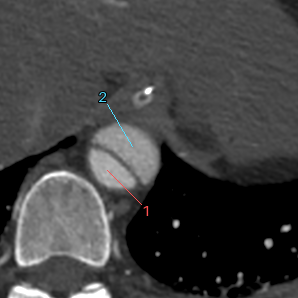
Axial CT angiogram image of the chest.
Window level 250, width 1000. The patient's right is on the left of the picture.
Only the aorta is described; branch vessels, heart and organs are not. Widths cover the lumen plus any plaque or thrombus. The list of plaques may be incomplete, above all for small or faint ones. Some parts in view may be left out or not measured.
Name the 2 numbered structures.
1. True lumen of the descending thoracic aorta.
2. False lumen of the descending thoracic aorta.
Dissection of the descending thoracic aorta.